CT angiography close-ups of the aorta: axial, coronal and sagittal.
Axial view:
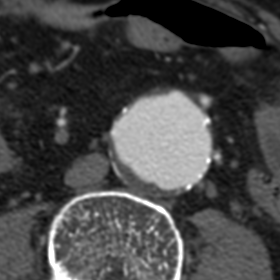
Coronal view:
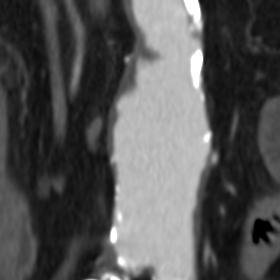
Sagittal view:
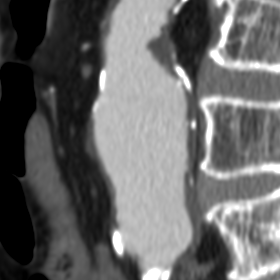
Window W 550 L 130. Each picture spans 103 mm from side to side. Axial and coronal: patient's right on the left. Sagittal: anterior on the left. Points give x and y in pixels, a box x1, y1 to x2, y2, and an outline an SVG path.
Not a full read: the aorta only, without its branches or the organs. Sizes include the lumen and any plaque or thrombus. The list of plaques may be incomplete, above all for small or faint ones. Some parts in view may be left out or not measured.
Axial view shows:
Abdominal aorta outline M171 92L183 94L207 118L210 162L188 189L168 196H150L132 189L111 168L108 132L121 108H127L139 99Z: aneurysmal, 39 x 38 mm. Patent lumen: near 250 HU. Non-calcified plaque or thrombus: outline M111 140L118 158L141 179L156 183L164 190L173 189L174 194L150 196L132 189L120 177L111 159Z, along the right posterior wall. Wall calcification: (x=188, y=186), on the left posterior side.
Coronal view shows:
Abdominal aorta outline M132 3H198L204 21L200 90L209 151L196 197L198 225L191 227L192 266H120L107 239L118 173L108 160L114 154L110 109L128 62L136 59L134 41L145 35Z: aneurysmal dilatation, greatest width here about 36 mm. Non-calcified plaque or thrombus: (x=115, y=114); (x=142, y=53). Wall calcification: (x=113, y=235); (x=195, y=5); (x=196, y=65).
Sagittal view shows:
Abdominal aorta outline M121 0H184L161 26L190 79L186 97L192 99L197 126L188 183L197 239L188 256H129L113 246V227L120 225L116 193L96 150L93 105L106 48L100 35Z: aneurysmal, greatest width here about 37 mm. Non-calcified plaque or thrombus: (x=160, y=50); (x=187, y=200). Wall calcification: (x=102, y=77); (x=116, y=239); (x=180, y=72).
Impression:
Aneurysm of the abdominal aorta. Calcified and non-calcified wall material.